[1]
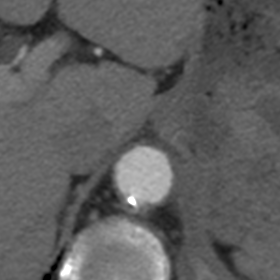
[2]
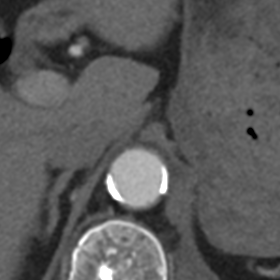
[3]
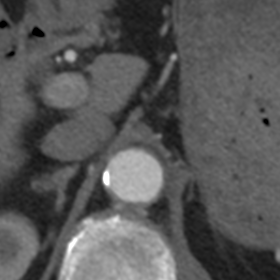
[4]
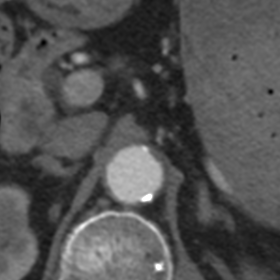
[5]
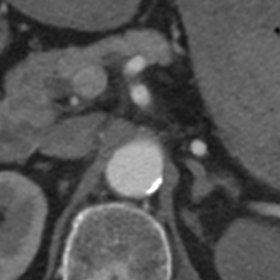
Axial CT angiogram series of the aorta from top to bottom.
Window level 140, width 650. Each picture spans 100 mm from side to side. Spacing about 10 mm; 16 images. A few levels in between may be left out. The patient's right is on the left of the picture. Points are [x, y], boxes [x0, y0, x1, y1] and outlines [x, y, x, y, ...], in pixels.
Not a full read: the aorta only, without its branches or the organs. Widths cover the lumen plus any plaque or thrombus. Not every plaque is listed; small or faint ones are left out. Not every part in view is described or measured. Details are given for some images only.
Image 2. Aorta [107, 149, 166, 207]: not aneurysmal, dissected or narrowed, measuring 22 by 21 mm. Wall calcification: [115, 194], on the right posterior side; [163, 188], along the left wall.
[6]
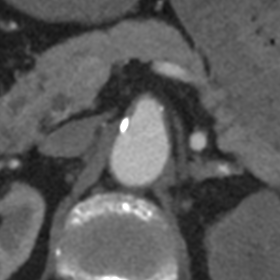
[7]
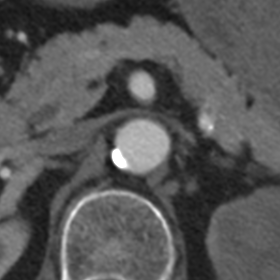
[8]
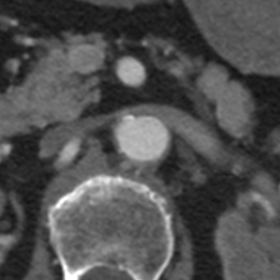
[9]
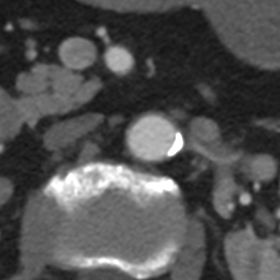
Image 8. Abdominal aorta [118, 116, 168, 162]: single lumen, without aneurysm or stenosis, 19 x 17 mm.
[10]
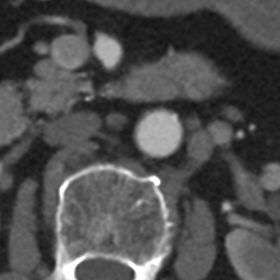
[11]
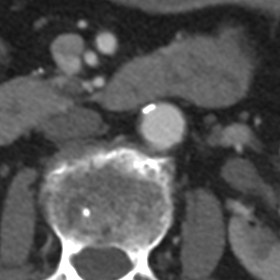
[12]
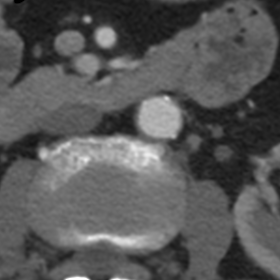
Image 12. Abdominal aorta [137, 97, 179, 139]: single lumen, without aneurysm or stenosis, about 16 mm across.
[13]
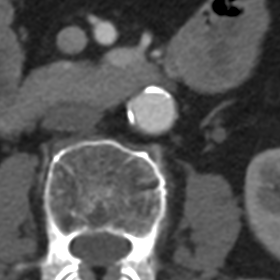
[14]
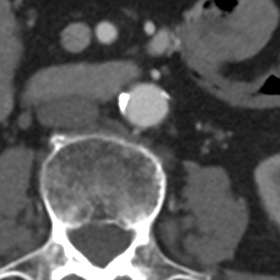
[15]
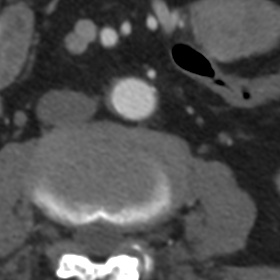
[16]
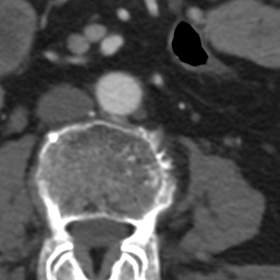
Image 15. Abdominal aorta [109, 78, 155, 118]: single lumen, without aneurysm or stenosis, measuring 17 by 14 mm.
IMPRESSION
No aneurysm, dissection or stenosis on these images. Atherosclerosis, with aortic wall calcification.